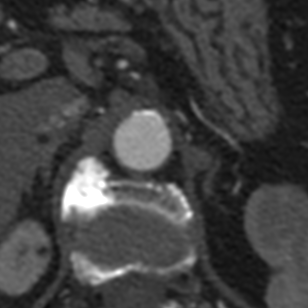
CT angiogram of the aorta, axial slice.
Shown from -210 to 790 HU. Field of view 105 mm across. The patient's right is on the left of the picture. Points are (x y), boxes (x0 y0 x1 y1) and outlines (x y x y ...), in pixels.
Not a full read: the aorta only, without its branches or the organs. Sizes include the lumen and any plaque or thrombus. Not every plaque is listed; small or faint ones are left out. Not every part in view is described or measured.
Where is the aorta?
Outline (135 112 155 112 163 120 169 138 167 154 149 168 129 166 117 154 115 134).
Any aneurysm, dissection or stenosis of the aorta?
Not aneurysmal, dissected or narrowed.
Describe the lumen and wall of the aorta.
Patent lumen: about 390 HU. Wall calcification: (147 113), on the anterior side.
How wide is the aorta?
Diameter about 19 mm.